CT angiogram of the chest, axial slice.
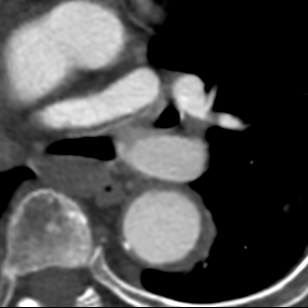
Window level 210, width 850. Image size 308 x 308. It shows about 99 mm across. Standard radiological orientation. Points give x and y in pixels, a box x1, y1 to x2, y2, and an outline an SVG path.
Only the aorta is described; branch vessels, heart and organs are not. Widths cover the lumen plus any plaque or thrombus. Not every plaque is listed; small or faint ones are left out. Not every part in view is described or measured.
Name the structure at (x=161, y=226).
Contrast-filled lumen of the descending aorta.
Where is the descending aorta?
x1=120 y1=185 x2=204 y2=270.
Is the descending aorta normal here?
No aneurysm, dissection or stenosis.
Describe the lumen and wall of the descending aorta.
Contrast-filled lumen: near 410 HU. Wall calcification: (x=127, y=245), on the right posterior side.
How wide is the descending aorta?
28 x 27 mm.